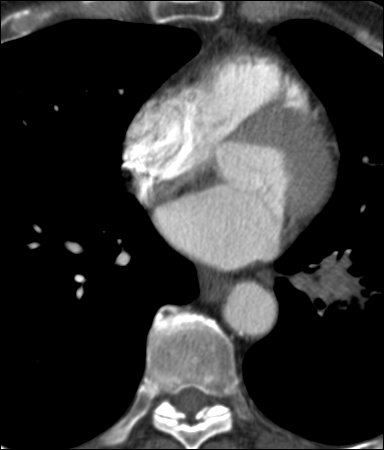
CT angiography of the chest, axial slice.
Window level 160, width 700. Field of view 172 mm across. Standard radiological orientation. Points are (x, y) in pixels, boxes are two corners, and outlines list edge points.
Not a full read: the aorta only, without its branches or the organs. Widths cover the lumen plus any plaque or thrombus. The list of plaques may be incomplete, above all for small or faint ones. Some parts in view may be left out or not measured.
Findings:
Descending aorta (225, 284)-(273, 333): single lumen, without aneurysm or stenosis, measuring 23 by 22 mm. Lumen: near 290 HU.
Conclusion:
No aneurysm, dissection or stenosis here.